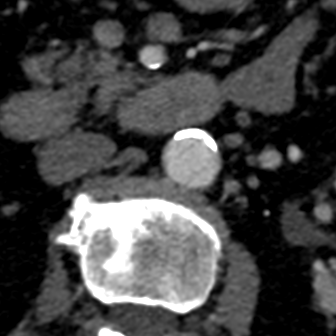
Axial CT angiography image of the abdomen.
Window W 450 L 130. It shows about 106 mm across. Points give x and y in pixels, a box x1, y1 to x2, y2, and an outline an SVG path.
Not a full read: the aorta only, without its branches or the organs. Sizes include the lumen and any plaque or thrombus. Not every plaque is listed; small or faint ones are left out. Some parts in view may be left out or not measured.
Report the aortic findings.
Abdominal aorta x1=163 y1=127 x2=218 y2=187: no aneurysm, dissection or stenosis, 19 x 18 mm. Lumen: outline M185 137L200 139L218 155V169L206 185H181L166 170L163 155L168 144Z. Wall calcification: (x=195, y=133), along the anterior wall.